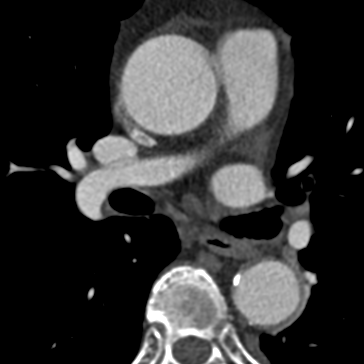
CT angiogram of the chest, axial slice.
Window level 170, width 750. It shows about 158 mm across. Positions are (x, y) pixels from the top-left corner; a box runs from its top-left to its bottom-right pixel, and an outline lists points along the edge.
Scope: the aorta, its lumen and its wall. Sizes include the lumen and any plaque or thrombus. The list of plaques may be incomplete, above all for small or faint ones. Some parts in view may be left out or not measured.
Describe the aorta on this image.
Ascending aorta: (122, 36)-(215, 134)
- finding: mild dilatation
- size: measuring 43 by 41 mm
Descending thoracic aorta: (233, 258)-(298, 325)
- finding: not aneurysmal, dissected or narrowed
- size: measuring 29 by 29 mm
- lumen: about 290 HU
- wall calcification: (236, 280), along the right anterior wall